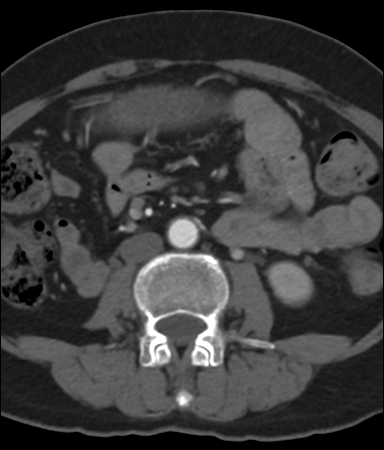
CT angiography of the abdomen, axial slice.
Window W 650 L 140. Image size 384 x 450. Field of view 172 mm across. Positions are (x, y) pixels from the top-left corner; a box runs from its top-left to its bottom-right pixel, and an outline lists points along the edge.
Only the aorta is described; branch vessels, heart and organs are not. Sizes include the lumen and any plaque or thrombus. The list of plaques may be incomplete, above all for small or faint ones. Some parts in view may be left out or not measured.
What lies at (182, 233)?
Contrast-filled lumen of the abdominal aorta.
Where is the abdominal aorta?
Outline (177, 221) (188, 221) (194, 225) (195, 239) (187, 246) (178, 246) (170, 238) (170, 229).
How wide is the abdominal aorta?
Measuring 12 by 12 mm.
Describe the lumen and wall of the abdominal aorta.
Contrast-filled lumen: about 320 HU.
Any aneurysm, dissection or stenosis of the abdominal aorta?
Single lumen, without aneurysm or stenosis.